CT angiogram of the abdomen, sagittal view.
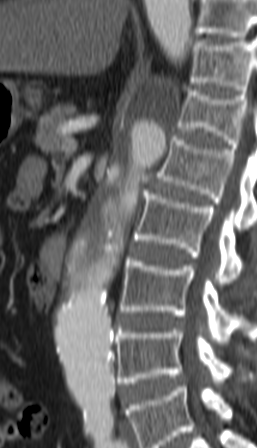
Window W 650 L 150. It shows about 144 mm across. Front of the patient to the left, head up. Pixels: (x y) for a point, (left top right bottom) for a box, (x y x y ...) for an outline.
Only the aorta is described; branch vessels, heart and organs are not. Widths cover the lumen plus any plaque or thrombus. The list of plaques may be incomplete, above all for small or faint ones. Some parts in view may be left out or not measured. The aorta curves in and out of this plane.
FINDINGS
Descending thoracic aorta outline (145 0 187 0 191 20 188 29 190 40 184 48 182 57 172 57 168 54 151 25): not aneurysmal, dissected or narrowed, up to about 22 mm wide on this picture.
Aorta from the diaphragm to the abdominal part outline (162 73 179 87 178 119 167 152 138 192 126 223 125 258 108 288 113 367 62 363 54 317 61 307 56 302 68 244 85 222 96 190 104 186 102 174 113 159 122 114 141 83): dissection, with two lumens, up to about 32 mm wide on this picture. True lumen: outline (110 241 122 243 100 295 110 321 107 359 114 357 112 365 62 363 56 351 61 350 55 341 57 313 82 287 84 270 107 255 104 246). False lumen: (148 143), about 250 HU. Non-calcified plaque or thrombus: (149 171); (157 99). Wall calcification: (103 298); (109 355); (111 335).
Abdominal aorta outline (63 364 110 366 116 375 116 379 114 382 114 397 109 400 109 406 80 406 68 387): no dissection or stenosis seen; the true width is hard to judge on this cut, greatest width here about 23 mm.
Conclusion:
Dissection of the aorta. Calcified plaque.